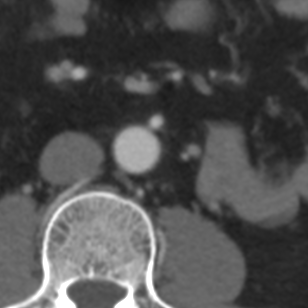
Axial CT angiogram image of the abdomen.
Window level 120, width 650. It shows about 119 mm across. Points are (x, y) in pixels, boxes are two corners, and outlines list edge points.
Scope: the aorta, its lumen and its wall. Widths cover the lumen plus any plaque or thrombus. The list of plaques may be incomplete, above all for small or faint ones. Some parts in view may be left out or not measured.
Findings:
Abdominal aorta (117, 129)-(154, 169): normal, diameter about 15 mm.
Conclusion:
Normal aorta here.